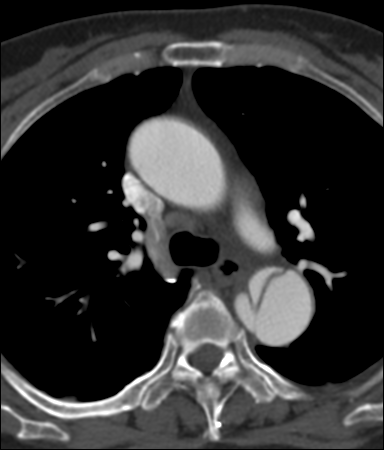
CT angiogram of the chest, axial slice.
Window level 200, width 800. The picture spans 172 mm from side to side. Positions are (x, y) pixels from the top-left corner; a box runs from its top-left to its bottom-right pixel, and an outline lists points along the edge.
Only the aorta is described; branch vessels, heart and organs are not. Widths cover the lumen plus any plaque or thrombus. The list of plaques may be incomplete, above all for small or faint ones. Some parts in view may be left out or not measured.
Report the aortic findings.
Ascending aorta: (129, 114)-(224, 207)
- finding: no dissection or stenosis seen; the true width is hard to judge on this cut
- size: short axis about 34 mm (oblique cut)
Descending thoracic aorta: (236, 269)-(311, 344)
- finding: dissection
- size: about 33 mm across
- true lumen: outline (264, 269) (272, 269) (272, 272) (264, 280) (258, 299) (252, 301) (249, 281), on the right anterior side
- false lumen: (284, 310), near 360 HU
The ascending aorta is spared here and on the rest of the scan: Stanford type B.